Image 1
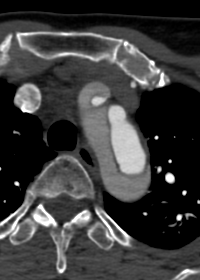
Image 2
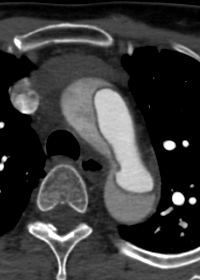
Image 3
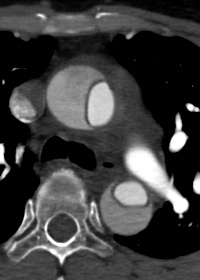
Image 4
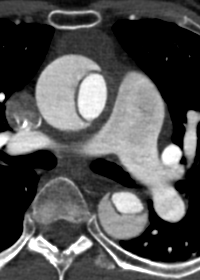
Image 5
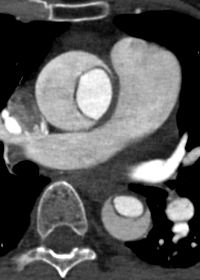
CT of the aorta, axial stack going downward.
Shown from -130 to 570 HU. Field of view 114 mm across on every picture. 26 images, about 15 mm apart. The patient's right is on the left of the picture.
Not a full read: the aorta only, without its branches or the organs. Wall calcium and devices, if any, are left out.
Images 1-5 pass through the ascending aorta, aortic arch and descending thoracic aorta.
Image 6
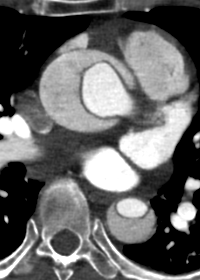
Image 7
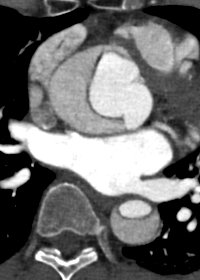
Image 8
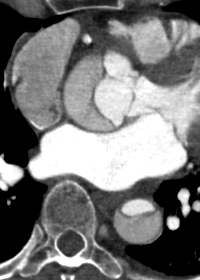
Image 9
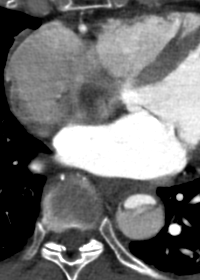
Images 6-9 pass through the ascending aorta and descending thoracic aorta.
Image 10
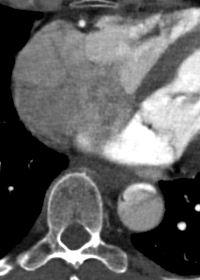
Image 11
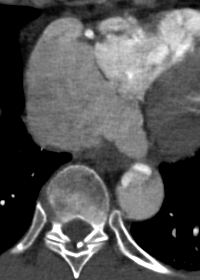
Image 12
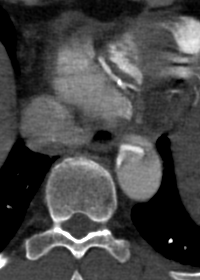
Images 10 to 12: descending thoracic aorta.
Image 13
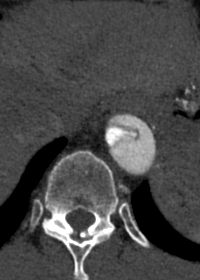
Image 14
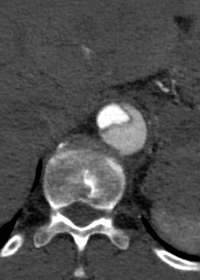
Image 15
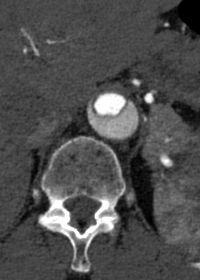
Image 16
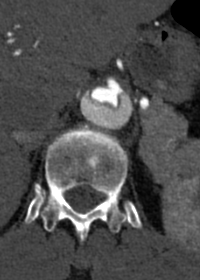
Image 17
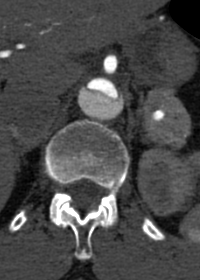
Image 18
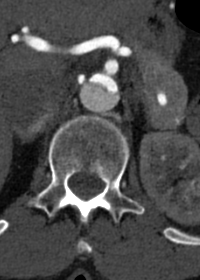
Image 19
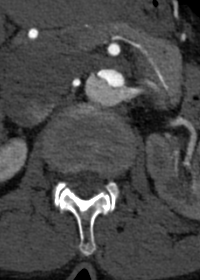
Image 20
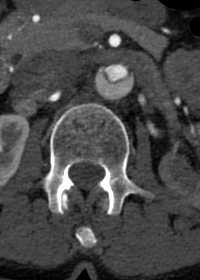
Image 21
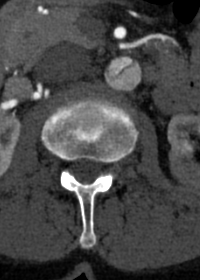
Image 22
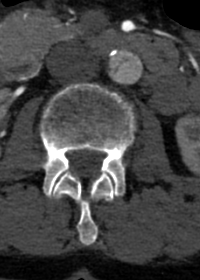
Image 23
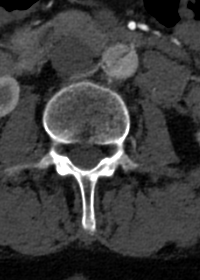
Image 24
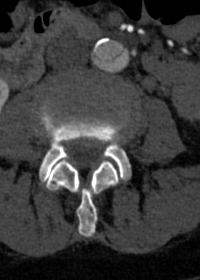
Images 22-24 pass through the abdominal aorta.
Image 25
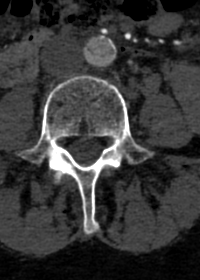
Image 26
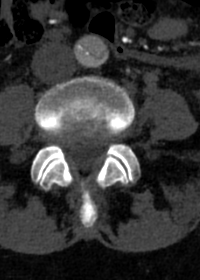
Images 25 to 26: abdominal aorta and aortic bifurcation.
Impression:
Arterial phase. Diagnosis for the scan as a whole: untreated aortic dissection.